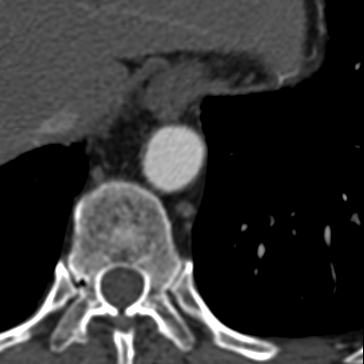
Axial CT angiogram image of the aorta.
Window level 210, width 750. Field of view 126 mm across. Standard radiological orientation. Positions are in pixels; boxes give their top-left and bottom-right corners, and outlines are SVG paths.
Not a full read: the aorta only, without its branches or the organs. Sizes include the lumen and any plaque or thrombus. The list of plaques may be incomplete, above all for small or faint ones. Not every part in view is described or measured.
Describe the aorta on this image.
Aorta x1=146 y1=128 x2=201 y2=187: no aneurysm, dissection or stenosis, 22 x 19 mm.